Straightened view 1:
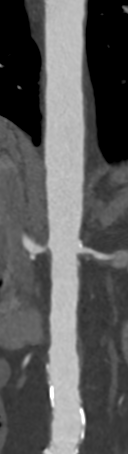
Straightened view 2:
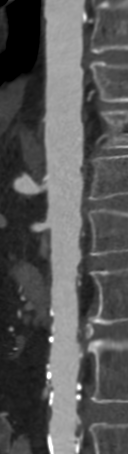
CT angiography: the aorta straightened along its center line, two perpendicular views.
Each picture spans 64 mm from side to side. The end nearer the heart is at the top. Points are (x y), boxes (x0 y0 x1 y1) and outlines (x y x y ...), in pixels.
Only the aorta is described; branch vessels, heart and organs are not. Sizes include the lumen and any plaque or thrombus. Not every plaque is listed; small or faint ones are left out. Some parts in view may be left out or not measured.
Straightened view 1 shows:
[{"segment": "aorta from the descending thoracic part to the abdominal part", "location": "outline (45 0 84 0 80 78 84 178 78 238 85 249 76 257 81 264 76 268 75 310 84 433 77 453 42 453 52 439 46 377 52 256 46 246)", "finding": "not aneurysmal, dissected or narrowed", "size": "up to about 20 mm wide on this picture", "calcified plaque": "(51 393); (80 245); (81 411); (83 422)"}]
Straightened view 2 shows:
[{"segment": "aorta from the descending thoracic part to the abdominal part", "location": "outline (45 0 85 0 80 170 86 176 76 268 81 283 75 289 81 329 76 338 84 356 75 410 76 429 84 431 79 453 50 453 47 445 53 320 51 232 44 226 48 193 41 188)", "finding": "no aneurysm, dissection or stenosis", "size": "up to about 19 mm wide on this picture", "calcified plaque": "(51 401); (51 447); (77 448)"}]
Conclusion:
No aneurysm, dissection or stenosis here. Atherosclerosis, with calcified plaque.